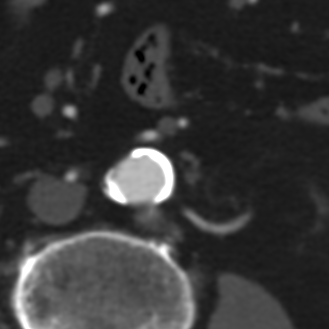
Transverse CT angiography image through the abdomen.
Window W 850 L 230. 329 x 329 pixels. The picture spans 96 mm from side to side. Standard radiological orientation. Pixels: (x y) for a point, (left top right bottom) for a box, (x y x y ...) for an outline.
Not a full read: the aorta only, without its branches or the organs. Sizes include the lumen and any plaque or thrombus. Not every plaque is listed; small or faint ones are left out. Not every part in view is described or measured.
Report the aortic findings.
Abdominal aorta (106 147 174 209): no aneurysm, dissection or stenosis, 21 x 18 mm. Contrast-filled lumen: (139 179). Calcified plaque: (115 194), along the right wall; (165 164), on the left anterior side.